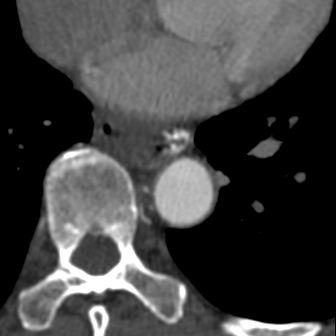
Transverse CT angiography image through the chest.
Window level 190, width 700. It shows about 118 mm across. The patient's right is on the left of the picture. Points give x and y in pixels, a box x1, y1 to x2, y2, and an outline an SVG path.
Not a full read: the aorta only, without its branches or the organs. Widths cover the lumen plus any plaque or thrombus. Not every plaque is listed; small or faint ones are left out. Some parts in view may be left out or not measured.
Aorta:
Descending aorta x1=155 y1=159 x2=211 y2=223: not aneurysmal, dissected or narrowed, diameter about 22 mm. Lumen: near 340 HU.
Summary:
No aneurysm, dissection or stenosis here.